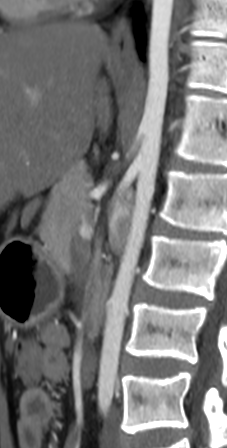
CT angiogram of the abdomen, sagittal view.
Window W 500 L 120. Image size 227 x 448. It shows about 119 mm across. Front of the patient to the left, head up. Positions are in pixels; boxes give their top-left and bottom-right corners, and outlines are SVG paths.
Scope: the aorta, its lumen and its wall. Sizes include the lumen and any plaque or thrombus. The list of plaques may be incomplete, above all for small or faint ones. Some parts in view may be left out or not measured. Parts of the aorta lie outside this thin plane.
FINDINGS
Aorta from the descending thoracic part to the abdominal part outline M154 0L171 2L166 37V88L153 190L131 272L111 395L100 397L101 362L112 296L135 218L140 176L137 157L142 148L140 125L149 90Z: single lumen, without aneurysm or stenosis, up to about 11 mm wide on this picture.
Summary:
No aneurysm, dissection or stenosis here.